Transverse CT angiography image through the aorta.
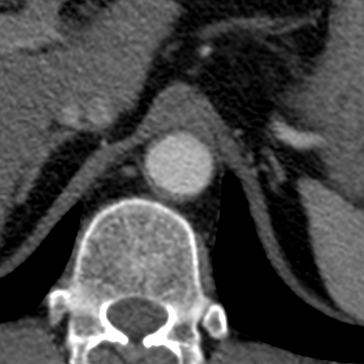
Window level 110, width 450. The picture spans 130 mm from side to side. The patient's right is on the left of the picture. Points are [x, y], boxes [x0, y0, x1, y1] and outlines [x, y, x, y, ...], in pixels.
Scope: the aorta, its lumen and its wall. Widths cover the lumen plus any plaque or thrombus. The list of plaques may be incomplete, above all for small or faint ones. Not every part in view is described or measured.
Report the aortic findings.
Aorta: [143, 127, 218, 200]
- finding: not aneurysmal, dissected or narrowed
- size: about 27 mm across
- patent lumen: outline [177, 131, 191, 133, 208, 147, 212, 156, 208, 181, 193, 196, 178, 192, 173, 196, 164, 194, 145, 166, 146, 156, 155, 143], about 190 HU
- non-calcified plaque or thrombus: [162, 134], on the right anterior side; [204, 139], on the left anterior side; [214, 174], on the left side